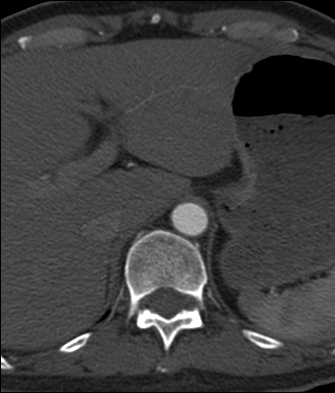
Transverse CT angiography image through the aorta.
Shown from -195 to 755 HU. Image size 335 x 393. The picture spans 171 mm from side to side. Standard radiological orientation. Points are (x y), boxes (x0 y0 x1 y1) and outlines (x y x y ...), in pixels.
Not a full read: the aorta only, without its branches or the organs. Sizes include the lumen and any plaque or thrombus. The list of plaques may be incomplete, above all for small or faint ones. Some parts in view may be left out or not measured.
Aorta:
Aorta (173 203 206 233): not aneurysmal, dissected or narrowed, measuring 18 by 16 mm.
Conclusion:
No aneurysm, dissection or stenosis here.